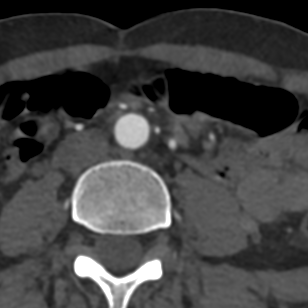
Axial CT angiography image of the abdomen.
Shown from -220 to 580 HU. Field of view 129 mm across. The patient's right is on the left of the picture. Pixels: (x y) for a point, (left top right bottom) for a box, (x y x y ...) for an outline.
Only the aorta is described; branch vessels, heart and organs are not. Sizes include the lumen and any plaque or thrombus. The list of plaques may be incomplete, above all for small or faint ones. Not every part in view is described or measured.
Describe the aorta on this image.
Abdominal aorta outline (128 113 139 115 148 124 147 139 137 147 123 146 114 133 119 118): normal, 15 x 15 mm.